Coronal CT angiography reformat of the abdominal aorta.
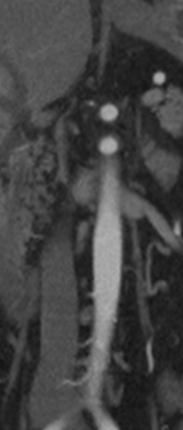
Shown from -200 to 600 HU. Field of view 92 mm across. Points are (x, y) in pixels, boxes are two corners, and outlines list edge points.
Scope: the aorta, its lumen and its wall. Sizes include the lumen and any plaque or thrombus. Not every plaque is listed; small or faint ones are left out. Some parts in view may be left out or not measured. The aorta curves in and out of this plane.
Findings:
Abdominal aorta (95, 189)-(120, 345): single lumen, without aneurysm or stenosis, greatest width here about 12 mm.
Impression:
No aneurysm, dissection or stenosis here.